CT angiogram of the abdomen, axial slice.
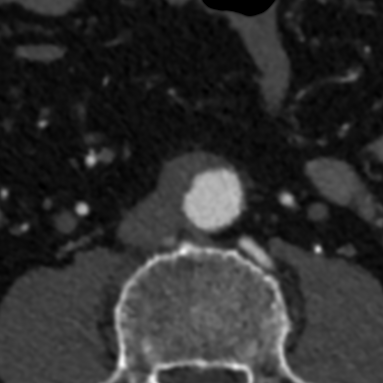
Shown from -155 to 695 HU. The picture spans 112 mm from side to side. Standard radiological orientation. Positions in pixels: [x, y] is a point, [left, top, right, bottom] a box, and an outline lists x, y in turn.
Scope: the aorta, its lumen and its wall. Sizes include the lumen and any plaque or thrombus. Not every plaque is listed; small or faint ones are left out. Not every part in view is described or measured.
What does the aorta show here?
Abdominal aorta outline [188, 150, 221, 154, 238, 176, 240, 212, 221, 227, 202, 229, 189, 225, 179, 220, 163, 199, 167, 167]: non-enhancing wall thickening beside the lumen, diameter about 23 mm. Contrast-filled lumen: outline [222, 169, 238, 178, 240, 212, 221, 227, 202, 229, 183, 210, 183, 197, 198, 175], along the left posterior wall, taking 55% of the vessel's area. Wall thickening: outline [188, 150, 212, 150, 232, 167, 207, 169, 192, 180, 192, 187, 182, 197, 186, 216, 183, 221, 167, 208, 163, 199, 163, 175, 172, 161], along the right anterior wall.